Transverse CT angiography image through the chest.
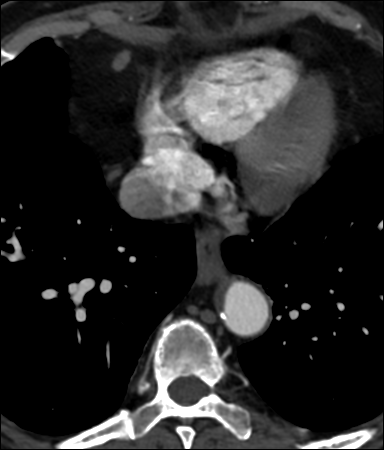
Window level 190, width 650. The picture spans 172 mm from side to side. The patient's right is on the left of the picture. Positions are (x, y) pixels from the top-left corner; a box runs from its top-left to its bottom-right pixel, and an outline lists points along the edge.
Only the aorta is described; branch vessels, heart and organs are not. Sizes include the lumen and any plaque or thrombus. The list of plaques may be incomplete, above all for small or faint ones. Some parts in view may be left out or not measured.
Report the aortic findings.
Descending thoracic aorta: outline (228, 282) (247, 284) (263, 297) (267, 314) (259, 330) (238, 333) (221, 319) (216, 296) (219, 288)
- finding: single lumen, without aneurysm or stenosis
- size: short axis about 21 mm (oblique cut)
- patent lumen: near 310 HU
- non-calcified plaque or thrombus: (221, 296), on the right anterior side
- wall calcification: (223, 316), along the right posterior wall